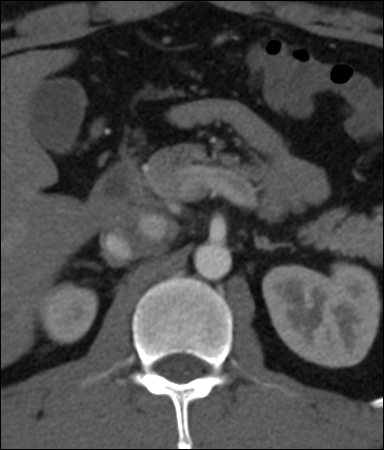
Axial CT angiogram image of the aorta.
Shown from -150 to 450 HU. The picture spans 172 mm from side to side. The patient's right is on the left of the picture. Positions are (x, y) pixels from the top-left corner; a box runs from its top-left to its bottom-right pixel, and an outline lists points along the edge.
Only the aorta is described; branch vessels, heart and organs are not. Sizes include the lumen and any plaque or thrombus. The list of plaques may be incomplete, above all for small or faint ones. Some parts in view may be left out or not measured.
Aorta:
Aorta (197, 245)-(228, 276): normal, measuring 15 by 14 mm.
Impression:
Normal aorta here.